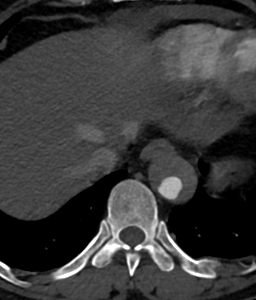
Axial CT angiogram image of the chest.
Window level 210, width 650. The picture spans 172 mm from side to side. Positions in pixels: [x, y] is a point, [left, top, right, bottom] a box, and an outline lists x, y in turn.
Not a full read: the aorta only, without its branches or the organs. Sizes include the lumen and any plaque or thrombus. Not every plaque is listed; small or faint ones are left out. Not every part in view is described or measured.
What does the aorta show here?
Descending aorta: [148, 153, 196, 203]
- finding: dissection, with two lumens
- size: short axis about 29 mm (oblique cut)
- true lumen: outline [169, 177, 176, 177, 181, 183, 181, 187, 174, 198, 165, 197, 158, 190, 163, 180], on the posterior side, about 330 HU
- false lumen: [167, 166], nearly circumferential, about 80 HU